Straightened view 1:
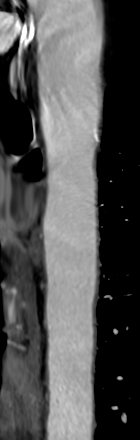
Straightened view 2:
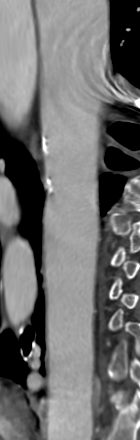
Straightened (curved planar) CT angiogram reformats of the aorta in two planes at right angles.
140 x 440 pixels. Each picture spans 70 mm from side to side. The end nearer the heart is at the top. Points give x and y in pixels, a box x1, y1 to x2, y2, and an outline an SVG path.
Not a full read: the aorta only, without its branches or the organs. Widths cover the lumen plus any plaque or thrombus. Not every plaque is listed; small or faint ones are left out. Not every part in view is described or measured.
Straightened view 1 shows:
[{"segment": "aorta from the ascending part to the descending thoracic part", "location": "x1=29 y1=0 x2=103 y2=439", "finding": "not aneurysmal, dissected or narrowed", "size": "up to about 31 mm wide on this picture", "non-calcified wall material": "(x=94, y=427)"}]
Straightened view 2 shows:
[{"segment": "aorta from the ascending part to the descending thoracic part", "location": "x1=36 y1=0 x2=108 y2=439", "finding": "not aneurysmal, dissected or narrowed", "size": "up to about 34 mm wide on this picture", "wall calcification": "(x=44, y=147); (x=48, y=181)"}]
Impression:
No aneurysm, dissection or stenosis here. Atherosclerosis, with calcified and non-calcified wall material.